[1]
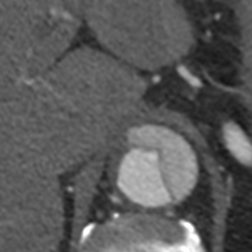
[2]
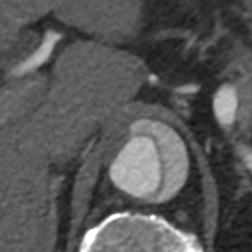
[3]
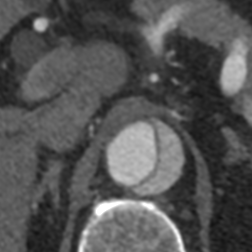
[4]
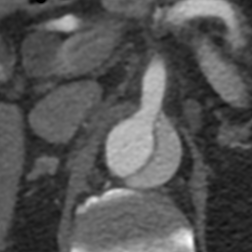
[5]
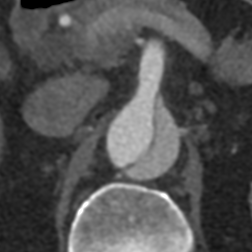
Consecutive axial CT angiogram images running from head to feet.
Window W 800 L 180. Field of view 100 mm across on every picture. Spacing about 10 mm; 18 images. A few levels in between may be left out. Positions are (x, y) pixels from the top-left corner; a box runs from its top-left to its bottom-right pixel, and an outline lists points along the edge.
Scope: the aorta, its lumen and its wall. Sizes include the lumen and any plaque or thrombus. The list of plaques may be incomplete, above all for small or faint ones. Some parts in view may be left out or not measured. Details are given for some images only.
Image 3. Aorta (107, 123)-(182, 193): dissected, with a true and a false lumen, about 29 mm across. True lumen: (132, 155), along the right wall. False lumen: (171, 158), on the left side, about 240 HU.
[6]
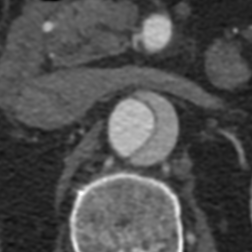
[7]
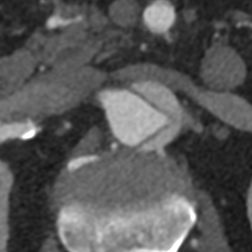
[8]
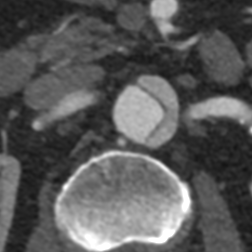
Image 6. Aorta (108, 94)-(176, 164): dissection, with two lumens, 28 x 27 mm. True lumen: (131, 125), along the right wall. False lumen: (166, 134), along the left wall, near 230 HU.
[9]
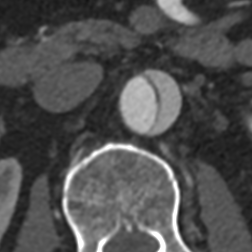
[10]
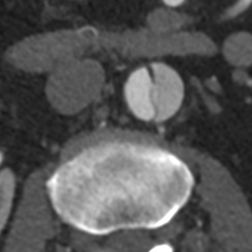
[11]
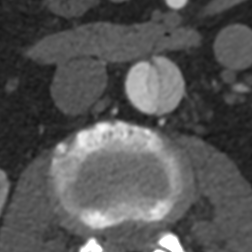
Image 11. Abdominal aorta (127, 58)-(182, 111): dissection, with two lumens, measuring 23 by 21 mm. True lumen: (142, 87), along the right wall. False lumen: (170, 89), along the left wall, near 230 HU.
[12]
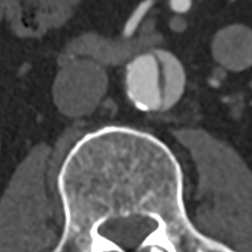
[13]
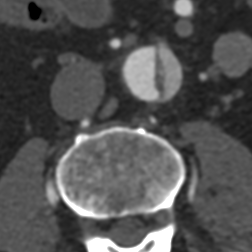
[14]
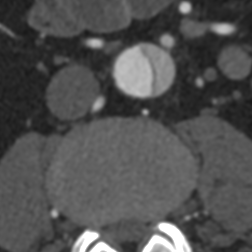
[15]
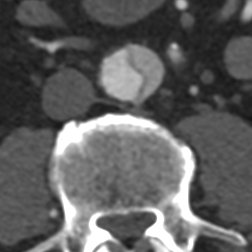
Image 12. Abdominal aorta (125, 52)-(183, 110): dissection, with two lumens, 24 x 23 mm. True lumen: (143, 75), along the right wall. False lumen: (175, 75), along the left wall, near 230 HU. Wall calcification: (141, 106), along the right posterior wall.
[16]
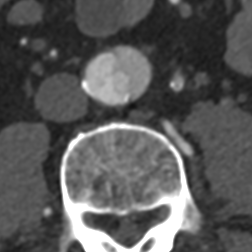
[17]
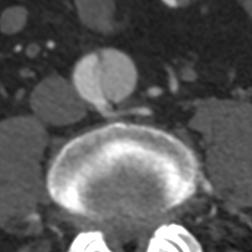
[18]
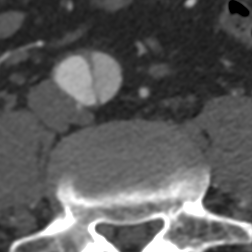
Image 18. Abdominal aorta (56, 53)-(119, 105): dissection, 26 x 20 mm. True lumen: (74, 77), on the right side. False lumen: (110, 77), along the left wall, near 240 HU.
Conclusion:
Dissection of the aorta, seen from images 1 to 18, widest on image 1 (short axis about 32 mm). Calcified plaque.